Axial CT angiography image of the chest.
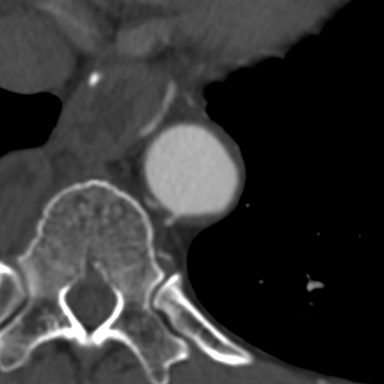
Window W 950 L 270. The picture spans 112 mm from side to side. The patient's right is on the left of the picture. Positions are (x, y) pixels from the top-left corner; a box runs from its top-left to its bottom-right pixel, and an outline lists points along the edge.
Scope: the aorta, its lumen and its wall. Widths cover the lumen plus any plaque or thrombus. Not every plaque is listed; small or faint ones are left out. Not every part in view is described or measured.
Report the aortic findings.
Descending thoracic aorta (147, 125)-(235, 214): single lumen, without aneurysm or stenosis, diameter about 26 mm. Contrast-filled lumen: about 440 HU.